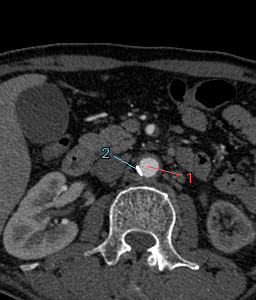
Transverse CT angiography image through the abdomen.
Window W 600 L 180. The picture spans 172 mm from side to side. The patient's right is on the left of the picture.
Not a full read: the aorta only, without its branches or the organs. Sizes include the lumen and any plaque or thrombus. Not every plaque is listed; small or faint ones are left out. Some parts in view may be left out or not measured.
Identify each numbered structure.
1. Contrast-filled lumen of the abdominal aorta.
2. Calcified plaque in the abdominal aorta.
No aneurysm, dissection or stenosis here. Atherosclerosis, with aortic wall calcification.